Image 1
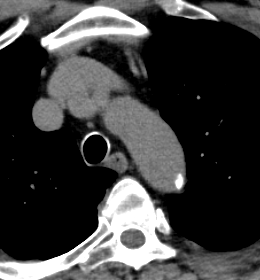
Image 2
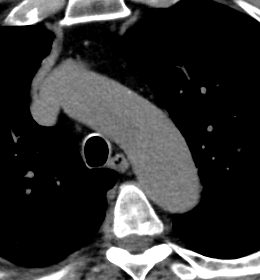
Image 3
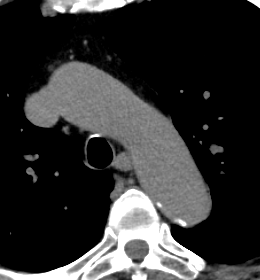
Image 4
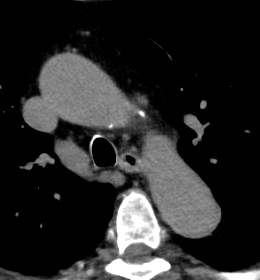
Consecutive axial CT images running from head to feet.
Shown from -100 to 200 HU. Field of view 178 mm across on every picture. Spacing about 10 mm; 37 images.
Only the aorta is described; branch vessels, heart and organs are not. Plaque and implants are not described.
Images 1-4 pass through the ascending aorta, aortic arch and descending thoracic aorta.
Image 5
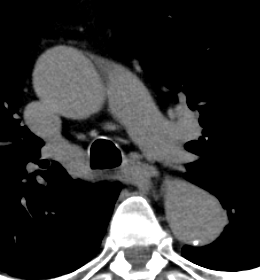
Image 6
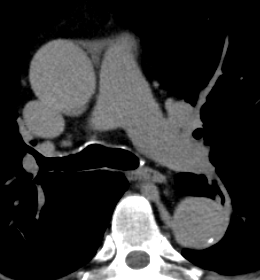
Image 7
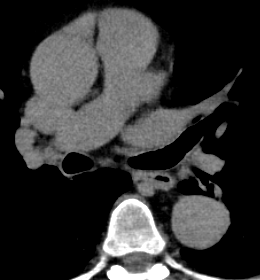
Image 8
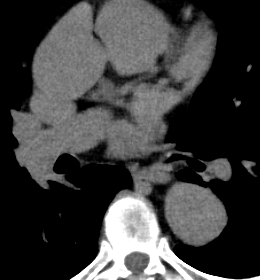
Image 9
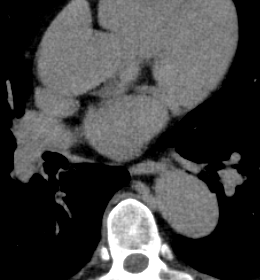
Images 5-9 pass through the ascending aorta and descending thoracic aorta.
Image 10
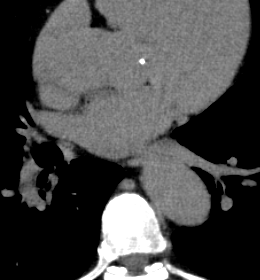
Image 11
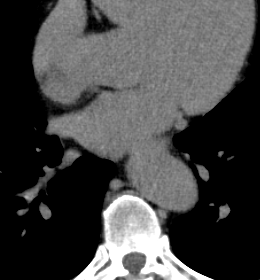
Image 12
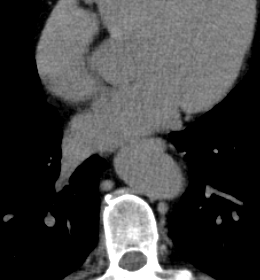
Images 10-12 pass through the proximal ascending aorta and descending thoracic aorta.
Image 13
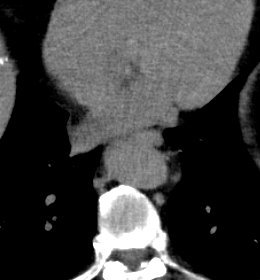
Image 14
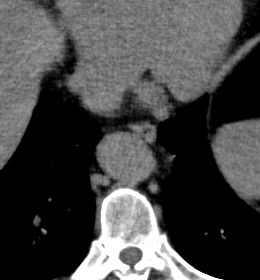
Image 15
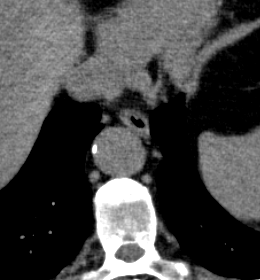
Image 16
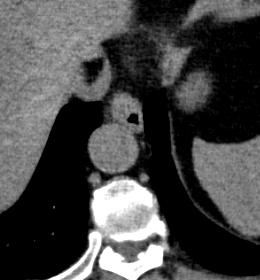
Images 13 to 16: descending thoracic aorta.
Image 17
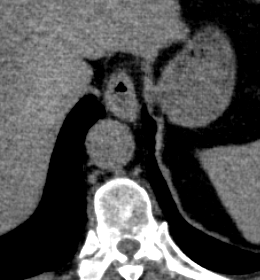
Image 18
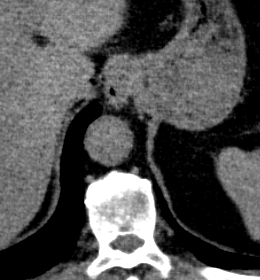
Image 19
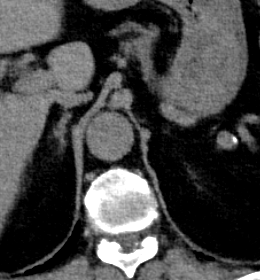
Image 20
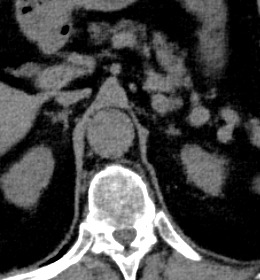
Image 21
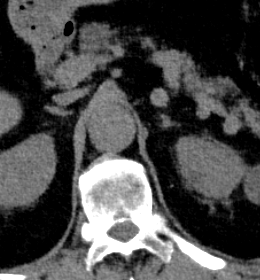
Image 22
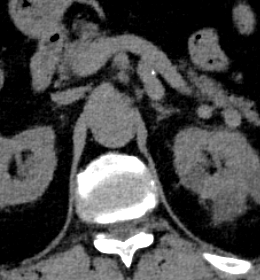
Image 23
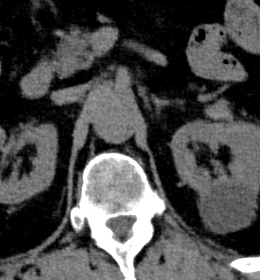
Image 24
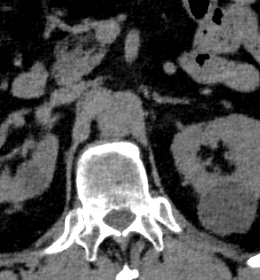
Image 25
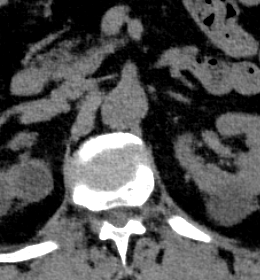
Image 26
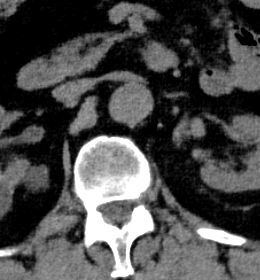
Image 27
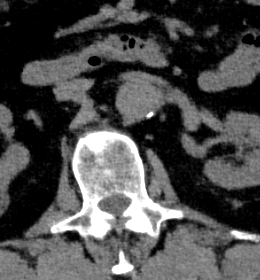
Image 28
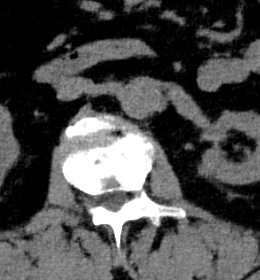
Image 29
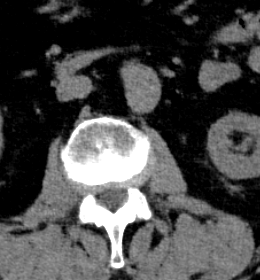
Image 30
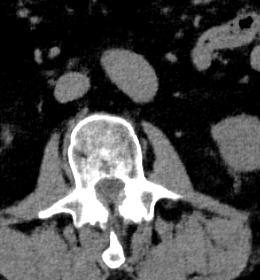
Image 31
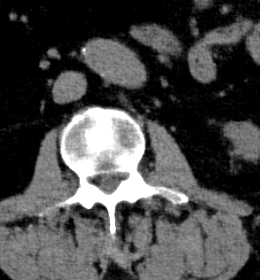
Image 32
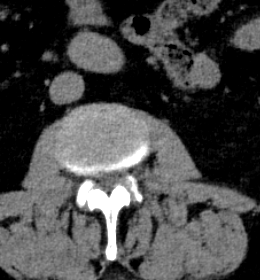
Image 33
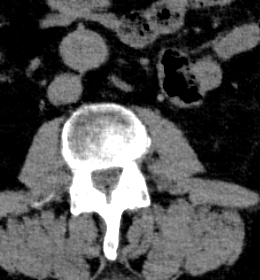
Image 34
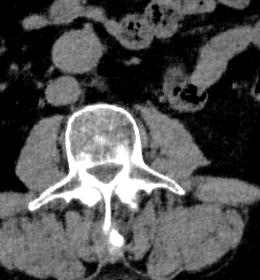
Images 30-34 pass through the abdominal aorta.
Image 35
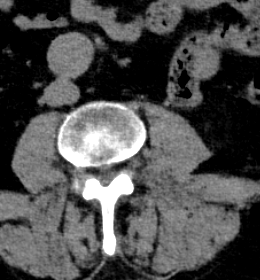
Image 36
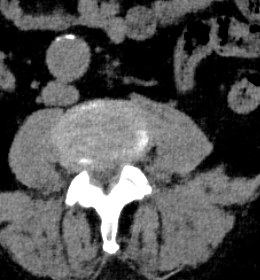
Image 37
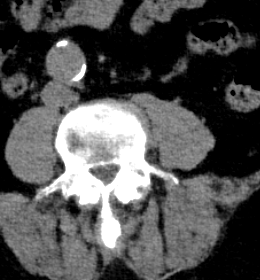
Images 35 to 37: abdominal aorta and aortic bifurcation.
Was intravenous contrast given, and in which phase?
Non-contrast CT. Attenuation in the aorta is near 50 HU.
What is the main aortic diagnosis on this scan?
No aortic aneurysm.